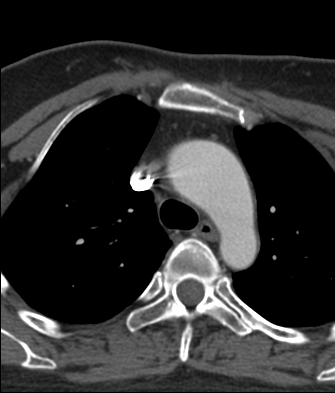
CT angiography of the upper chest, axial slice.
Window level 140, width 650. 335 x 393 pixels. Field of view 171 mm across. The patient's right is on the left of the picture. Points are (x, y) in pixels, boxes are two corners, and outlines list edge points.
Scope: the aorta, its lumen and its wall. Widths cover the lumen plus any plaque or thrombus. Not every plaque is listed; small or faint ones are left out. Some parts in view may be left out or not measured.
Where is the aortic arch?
Outline (193, 140) (213, 141) (223, 145) (236, 157) (243, 169) (251, 191) (253, 229) (257, 240) (253, 260) (245, 268) (232, 268) (225, 262) (221, 257) (220, 232) (217, 226) (200, 207) (177, 192) (168, 177) (169, 153) (177, 145).
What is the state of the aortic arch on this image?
Partly aneurysmal.
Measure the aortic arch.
Cut lengthwise, about 33 mm wide.
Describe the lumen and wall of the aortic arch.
Contrast-filled lumen: about 260 HU.